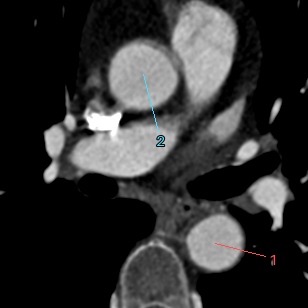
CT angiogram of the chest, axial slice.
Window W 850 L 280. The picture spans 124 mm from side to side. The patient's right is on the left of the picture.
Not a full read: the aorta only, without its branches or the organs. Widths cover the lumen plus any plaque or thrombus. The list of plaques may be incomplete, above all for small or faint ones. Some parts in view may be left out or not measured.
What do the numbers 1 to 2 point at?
1. Lumen of the descending aorta.
2. Lumen of the ascending aorta.
No aneurysm, dissection or stenosis here. Atherosclerosis, with non-calcified plaque or thrombus.